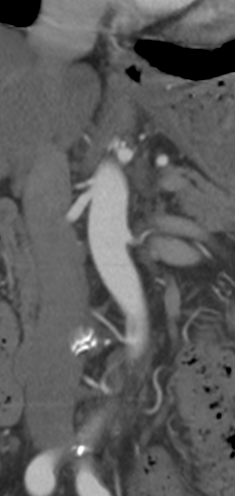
Coronal CT angiogram reformat of the abdominal aorta.
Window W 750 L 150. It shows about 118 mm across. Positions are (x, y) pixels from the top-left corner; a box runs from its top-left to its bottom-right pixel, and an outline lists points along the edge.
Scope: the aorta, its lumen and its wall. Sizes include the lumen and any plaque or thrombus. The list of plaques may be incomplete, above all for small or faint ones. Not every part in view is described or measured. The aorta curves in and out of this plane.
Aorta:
Abdominal aorta outline (101, 168) (116, 168) (126, 191) (124, 222) (130, 238) (124, 248) (136, 275) (143, 305) (144, 337) (141, 338) (140, 347) (134, 347) (129, 343) (129, 336) (133, 334) (134, 329) (133, 321) (108, 287) (92, 250) (89, 221) (93, 202) (87, 194) (94, 185) (90, 182): single lumen, without aneurysm or stenosis, greatest width here about 19 mm.
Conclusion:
No aneurysm, dissection or stenosis here.